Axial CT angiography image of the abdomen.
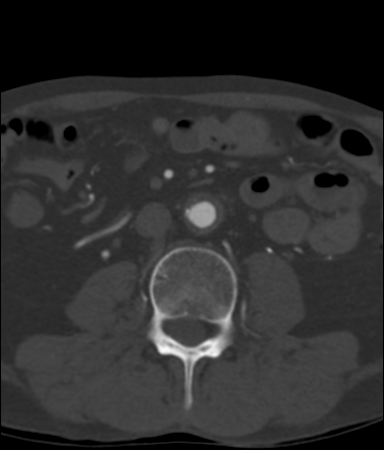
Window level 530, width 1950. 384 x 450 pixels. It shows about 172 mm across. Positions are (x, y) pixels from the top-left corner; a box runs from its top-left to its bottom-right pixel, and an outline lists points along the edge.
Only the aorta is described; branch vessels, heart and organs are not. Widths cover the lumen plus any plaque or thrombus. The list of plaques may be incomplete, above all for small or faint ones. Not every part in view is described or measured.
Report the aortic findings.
Abdominal aorta (185, 195)-(221, 231): luminal narrowing, about 17 mm across. Lumen: outline (201, 201) (211, 203) (215, 209) (215, 219) (206, 227) (198, 227) (189, 221) (189, 216) (194, 214) (194, 204), taking 45% of the vessel's area, about 780 HU. Non-calcified wall material: (191, 202), on the right anterior side; outline (198, 195) (210, 195) (221, 206) (221, 221) (211, 231) (206, 231) (206, 228) (216, 219) (215, 206) (210, 201) (198, 200), along the left wall.